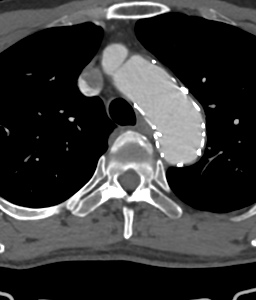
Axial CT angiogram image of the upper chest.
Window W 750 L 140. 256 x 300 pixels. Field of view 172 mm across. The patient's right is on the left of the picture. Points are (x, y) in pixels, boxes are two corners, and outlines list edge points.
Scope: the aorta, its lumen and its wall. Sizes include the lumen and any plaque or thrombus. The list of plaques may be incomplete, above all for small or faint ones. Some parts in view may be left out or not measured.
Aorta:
Aortic arch outline (119, 52) (123, 52) (127, 60) (139, 56) (159, 67) (171, 78) (176, 87) (192, 100) (202, 128) (199, 138) (200, 152) (194, 159) (174, 162) (165, 159) (159, 152) (158, 133) (154, 126) (146, 121) (144, 111) (117, 87) (113, 76) (107, 71) (107, 67): not aneurysmal, dissected or narrowed, cut lengthwise, about 30 mm wide. A stent is in place; its struts show as bright spots around the lumen.
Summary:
No aneurysm, dissection or stenosis here.